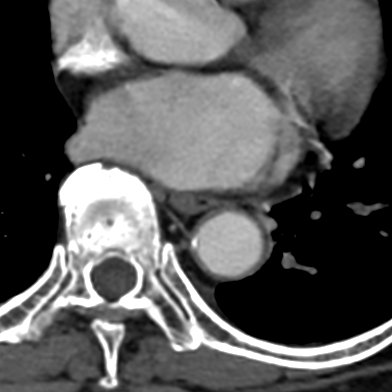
CT angiography of the chest, axial slice.
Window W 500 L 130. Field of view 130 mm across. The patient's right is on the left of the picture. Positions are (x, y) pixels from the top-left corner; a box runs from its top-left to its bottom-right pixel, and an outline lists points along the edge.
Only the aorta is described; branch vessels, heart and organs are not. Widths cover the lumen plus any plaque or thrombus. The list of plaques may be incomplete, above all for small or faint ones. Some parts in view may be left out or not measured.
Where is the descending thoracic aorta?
Outline (219, 209) (240, 209) (263, 226) (267, 257) (251, 273) (237, 279) (214, 277) (194, 257) (192, 238) (198, 226).
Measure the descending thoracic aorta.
Diameter about 24 mm.
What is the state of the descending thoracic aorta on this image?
Single lumen, without aneurysm or stenosis.
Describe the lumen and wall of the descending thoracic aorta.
Lumen: (229, 243). Calcified plaque: (194, 243), along the right wall.